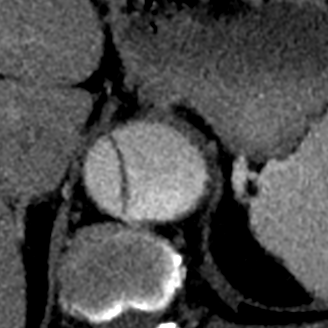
Transverse CT angiography image through the chest.
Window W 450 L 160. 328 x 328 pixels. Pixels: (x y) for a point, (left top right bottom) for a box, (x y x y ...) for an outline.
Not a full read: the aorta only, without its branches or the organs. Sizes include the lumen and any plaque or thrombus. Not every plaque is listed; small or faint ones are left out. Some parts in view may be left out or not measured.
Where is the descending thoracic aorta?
(83 119 210 226).
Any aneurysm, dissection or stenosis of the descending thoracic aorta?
Dissection.
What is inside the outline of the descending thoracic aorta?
True lumen: outline (102 135 107 136 121 161 121 182 116 189 125 219 104 210 85 184 83 163 87 160 87 150), on the right side, near 210 HU. False lumen: outline (154 121 171 126 201 152 209 179 204 182 204 194 183 215 171 220 129 224 121 199 127 193 127 176 112 132 130 122 153 124), on the left side, about 210 HU.